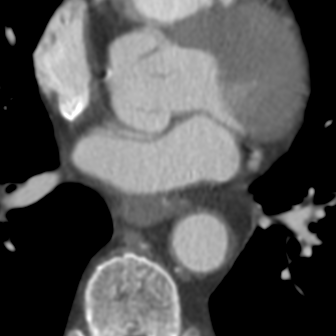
CT angiogram of the chest, axial slice.
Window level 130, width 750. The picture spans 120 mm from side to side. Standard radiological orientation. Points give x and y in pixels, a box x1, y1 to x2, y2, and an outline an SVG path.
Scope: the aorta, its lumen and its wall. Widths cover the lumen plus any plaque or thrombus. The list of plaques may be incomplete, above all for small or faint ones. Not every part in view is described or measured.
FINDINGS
Proximal ascending aorta x1=104 y1=31 x2=200 y2=120: no aneurysm, dissection or stenosis, about 23 mm wide, cut at a slant.
Descending aorta x1=167 y1=209 x2=232 y2=277: not aneurysmal, dissected or narrowed, about 24 mm across. Contrast-filled lumen: near 280 HU.
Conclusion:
No aneurysm, dissection or stenosis here.